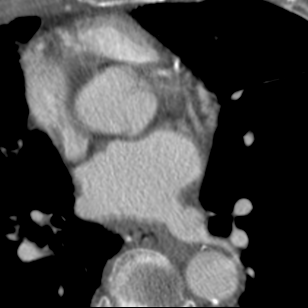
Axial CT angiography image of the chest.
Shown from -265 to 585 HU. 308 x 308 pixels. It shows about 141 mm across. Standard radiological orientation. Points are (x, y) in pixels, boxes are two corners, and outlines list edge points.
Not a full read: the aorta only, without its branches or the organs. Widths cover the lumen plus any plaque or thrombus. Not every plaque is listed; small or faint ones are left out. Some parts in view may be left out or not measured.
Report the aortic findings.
Proximal ascending aorta: (77, 70)-(155, 130)
- finding: single lumen, without aneurysm or stenosis
- size: short axis about 28 mm (oblique cut)
- lumen: near 320 HU
Descending thoracic aorta: (185, 247)-(247, 306)
- finding: not aneurysmal, dissected or narrowed
- size: partly outside the picture
- lumen: (211, 276), about 300 HU
- non-calcified plaque or thrombus: (204, 302), on the right posterior side; outline (210, 247) (228, 248) (244, 263) (247, 272) (245, 290) (230, 306) (219, 306) (219, 301) (231, 295) (236, 288) (235, 263) (216, 251) (204, 253) (204, 250), on the left side